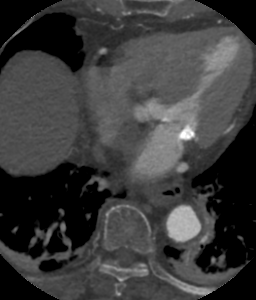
Transverse CT angiography image through the chest.
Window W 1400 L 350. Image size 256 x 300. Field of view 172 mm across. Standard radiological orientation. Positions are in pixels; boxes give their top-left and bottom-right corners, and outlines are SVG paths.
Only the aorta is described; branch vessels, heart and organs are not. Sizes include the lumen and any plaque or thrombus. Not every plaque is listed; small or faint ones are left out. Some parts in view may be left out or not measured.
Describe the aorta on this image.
Descending aorta x1=166 y1=204 x2=205 y2=244: not aneurysmal, dissected or narrowed, 28 x 27 mm. Patent lumen: outline M180 205H189L195 212L200 224L199 232L183 242L178 241L179 238L177 235H173L172 233L169 236L166 228L168 215L174 208Z, near 620 HU. Non-calcified wall material: (x=200, y=216), along the left wall, about 70 HU.